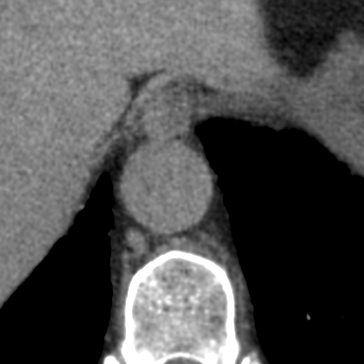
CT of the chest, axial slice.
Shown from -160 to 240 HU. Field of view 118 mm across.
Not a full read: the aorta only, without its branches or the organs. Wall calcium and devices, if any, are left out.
Aortic parts shown: descending aorta.
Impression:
Non-contrast CT. The aortic blood measures about 40 HU. No aortic aneurysm.